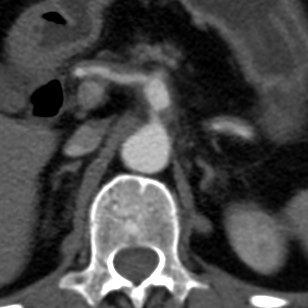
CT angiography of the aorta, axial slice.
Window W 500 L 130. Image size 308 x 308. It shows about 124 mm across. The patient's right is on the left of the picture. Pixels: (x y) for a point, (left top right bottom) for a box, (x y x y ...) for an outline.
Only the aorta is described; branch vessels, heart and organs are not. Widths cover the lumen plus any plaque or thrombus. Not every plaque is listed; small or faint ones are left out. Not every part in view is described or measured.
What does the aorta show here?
Aorta: (122 125 171 173)
- finding: no aneurysm, dissection or stenosis
- size: about 20 mm across
- contrast-filled lumen: about 240 HU